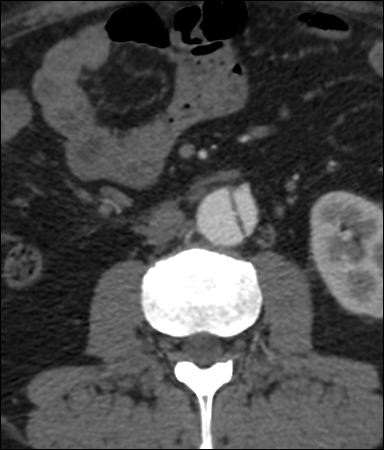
CT angiogram of the abdomen, axial slice.
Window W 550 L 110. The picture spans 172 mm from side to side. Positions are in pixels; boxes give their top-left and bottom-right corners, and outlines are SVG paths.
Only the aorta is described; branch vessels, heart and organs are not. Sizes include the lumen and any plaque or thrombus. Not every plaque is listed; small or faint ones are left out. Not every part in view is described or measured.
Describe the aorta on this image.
Abdominal aorta outline M219 189L245 191L255 207V223L251 231L233 245H215L198 230L200 205L207 195Z: dissection, with two lumens, 27 x 25 mm. True lumen: outline M235 191H245L254 204L255 223L249 233L245 232L243 221L236 214L237 206L233 197Z, on the left side. False lumen: outline M219 189H227L236 224L242 234V239L233 245H215L198 230L200 205L207 195Z, on the right side, near 220 HU.